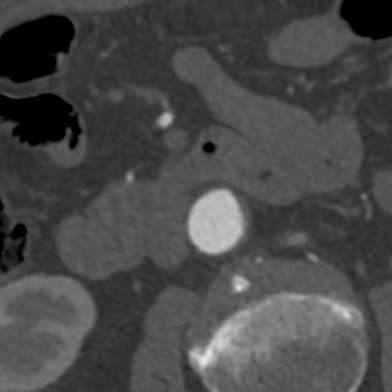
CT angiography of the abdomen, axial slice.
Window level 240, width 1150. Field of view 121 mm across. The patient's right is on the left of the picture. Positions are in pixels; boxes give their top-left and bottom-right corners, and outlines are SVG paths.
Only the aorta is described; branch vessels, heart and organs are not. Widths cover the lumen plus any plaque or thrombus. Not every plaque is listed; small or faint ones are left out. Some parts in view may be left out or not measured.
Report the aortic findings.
Abdominal aorta: outline M214 189H228L234 196L243 215V233L227 251L206 253L190 240L188 217L194 203Z
- finding: not aneurysmal, dissected or narrowed
- size: 20 x 17 mm
- contrast-filled lumen: near 500 HU